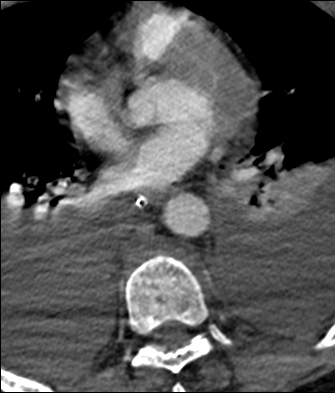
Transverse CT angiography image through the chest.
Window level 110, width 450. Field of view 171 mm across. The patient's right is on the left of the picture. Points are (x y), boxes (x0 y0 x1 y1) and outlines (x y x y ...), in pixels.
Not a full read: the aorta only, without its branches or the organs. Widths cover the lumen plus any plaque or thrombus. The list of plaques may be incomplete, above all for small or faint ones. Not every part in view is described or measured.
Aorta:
Descending aorta (165 194 209 235): no aneurysm, dissection or stenosis, about 23 mm across. Patent lumen: near 170 HU.
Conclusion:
No aneurysm, dissection or stenosis here.